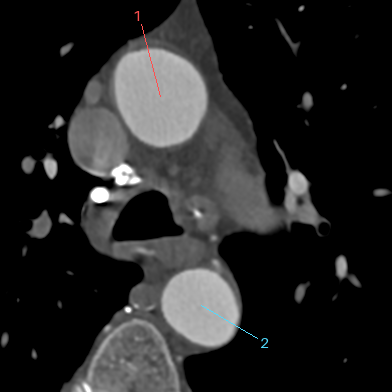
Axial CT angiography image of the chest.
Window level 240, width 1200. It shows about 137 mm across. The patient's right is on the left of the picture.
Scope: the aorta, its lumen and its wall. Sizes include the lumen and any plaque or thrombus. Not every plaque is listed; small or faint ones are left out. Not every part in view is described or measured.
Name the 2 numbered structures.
1. Contrast-filled lumen of the ascending aorta.
2. Contrast-filled lumen of the descending aorta.
No aneurysm, dissection or stenosis here.